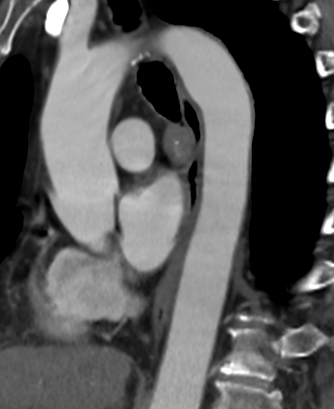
CT angiography, oblique sagittal view along the aortic arch.
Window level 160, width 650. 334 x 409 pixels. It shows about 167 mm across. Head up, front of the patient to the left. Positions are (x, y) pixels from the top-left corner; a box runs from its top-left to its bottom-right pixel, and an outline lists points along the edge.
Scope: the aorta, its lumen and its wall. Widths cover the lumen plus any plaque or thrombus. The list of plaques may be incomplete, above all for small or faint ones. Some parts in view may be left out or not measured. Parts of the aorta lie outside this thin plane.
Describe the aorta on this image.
Ascending aorta (42, 44)-(137, 210): not aneurysmal, dissected or narrowed, greatest width here about 32 mm.
Aorta from the arch to the diaphragm outline (171, 29) (195, 31) (225, 52) (241, 78) (250, 111) (245, 196) (196, 408) (151, 408) (169, 347) (187, 254) (201, 216) (205, 184) (205, 117) (202, 106) (193, 98) (175, 61) (166, 52) (163, 42): single lumen, without aneurysm or stenosis, up to about 26 mm wide on this picture.